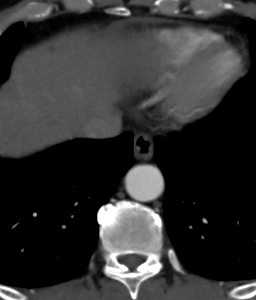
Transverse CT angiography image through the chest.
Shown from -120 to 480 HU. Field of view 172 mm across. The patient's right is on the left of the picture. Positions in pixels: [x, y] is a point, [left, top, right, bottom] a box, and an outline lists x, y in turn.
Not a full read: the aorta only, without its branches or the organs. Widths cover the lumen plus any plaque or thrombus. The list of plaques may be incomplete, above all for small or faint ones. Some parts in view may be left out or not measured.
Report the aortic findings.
[{"segment": "descending aorta", "location": "[126, 166, 162, 200]", "finding": "no aneurysm, dissection or stenosis", "size": "25 x 24 mm"}]